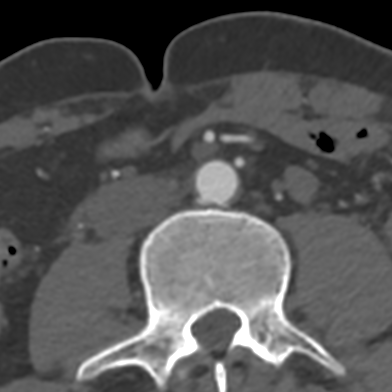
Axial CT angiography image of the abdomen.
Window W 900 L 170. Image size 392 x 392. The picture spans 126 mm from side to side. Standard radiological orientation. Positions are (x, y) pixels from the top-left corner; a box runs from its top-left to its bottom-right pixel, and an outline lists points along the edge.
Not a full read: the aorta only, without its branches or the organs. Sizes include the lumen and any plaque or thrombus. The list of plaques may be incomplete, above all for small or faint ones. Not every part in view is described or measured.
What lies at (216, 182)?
Contrast-filled lumen of the abdominal aorta.
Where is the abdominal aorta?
(197, 162)-(235, 203).
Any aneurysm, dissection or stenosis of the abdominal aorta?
Single lumen, without aneurysm or stenosis.
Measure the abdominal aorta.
About 13 mm across.
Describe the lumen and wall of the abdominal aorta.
Contrast-filled lumen: near 360 HU.